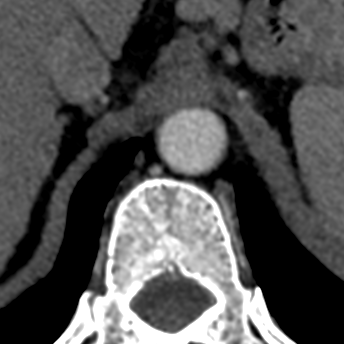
CT angiography of the aorta, axial slice.
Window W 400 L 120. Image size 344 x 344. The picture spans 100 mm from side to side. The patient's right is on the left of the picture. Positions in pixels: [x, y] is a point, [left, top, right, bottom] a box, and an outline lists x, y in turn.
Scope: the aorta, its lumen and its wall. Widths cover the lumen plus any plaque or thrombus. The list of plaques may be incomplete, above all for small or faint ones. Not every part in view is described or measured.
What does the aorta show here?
Aorta: [161, 110, 220, 169]
- finding: not aneurysmal, dissected or narrowed
- size: measuring 18 by 17 mm